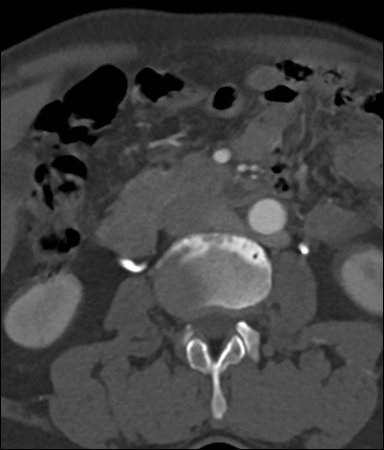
Transverse CT angiogram image through the abdomen.
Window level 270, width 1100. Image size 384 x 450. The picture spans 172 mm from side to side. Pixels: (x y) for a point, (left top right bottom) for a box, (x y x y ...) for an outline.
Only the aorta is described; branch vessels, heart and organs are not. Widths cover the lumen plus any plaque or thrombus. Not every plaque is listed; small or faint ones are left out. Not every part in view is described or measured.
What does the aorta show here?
Abdominal aorta: (249 200 284 233)
- finding: not aneurysmal, dissected or narrowed
- size: 16 x 15 mm
- lumen: near 410 HU